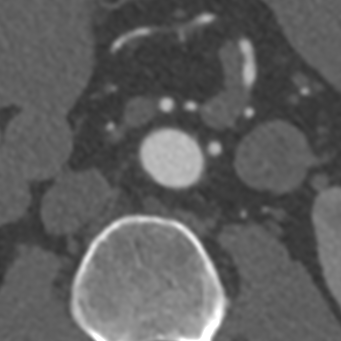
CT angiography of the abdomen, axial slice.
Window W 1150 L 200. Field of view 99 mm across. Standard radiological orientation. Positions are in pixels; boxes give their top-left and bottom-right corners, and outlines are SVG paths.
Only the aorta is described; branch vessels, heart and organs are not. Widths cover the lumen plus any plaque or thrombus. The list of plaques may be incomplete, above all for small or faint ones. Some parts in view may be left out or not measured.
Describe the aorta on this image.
Abdominal aorta x1=141 y1=130 x2=202 y2=186: no aneurysm, dissection or stenosis, measuring 19 by 16 mm. Lumen: about 440 HU.